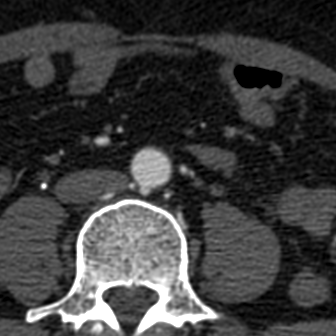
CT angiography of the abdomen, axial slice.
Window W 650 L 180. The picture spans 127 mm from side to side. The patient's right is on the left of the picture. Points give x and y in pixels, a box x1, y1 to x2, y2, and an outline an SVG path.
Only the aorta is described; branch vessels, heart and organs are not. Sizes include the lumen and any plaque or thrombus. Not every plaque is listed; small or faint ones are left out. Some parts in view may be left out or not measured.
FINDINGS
Abdominal aorta x1=132 y1=150 x2=168 y2=188: not aneurysmal, dissected or narrowed, measuring 15 by 14 mm. Contrast-filled lumen: about 300 HU.
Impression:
No aneurysm, dissection or stenosis here.